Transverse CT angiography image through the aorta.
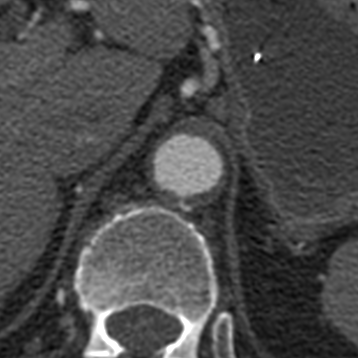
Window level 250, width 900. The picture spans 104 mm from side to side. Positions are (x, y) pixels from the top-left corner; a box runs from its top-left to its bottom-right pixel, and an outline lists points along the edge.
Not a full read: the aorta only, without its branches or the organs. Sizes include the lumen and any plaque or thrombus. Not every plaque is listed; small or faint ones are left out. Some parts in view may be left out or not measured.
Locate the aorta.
(156, 136)-(222, 195).
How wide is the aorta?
Measuring 20 by 18 mm.
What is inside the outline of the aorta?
Lumen: near 360 HU.
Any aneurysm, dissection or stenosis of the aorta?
Not aneurysmal, dissected or narrowed.